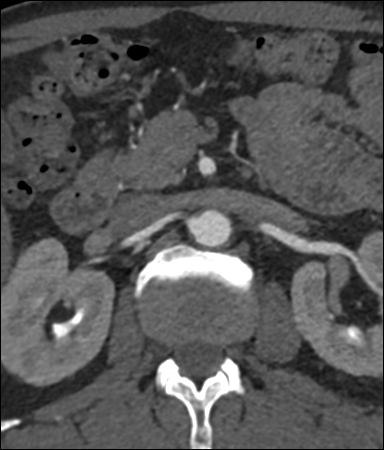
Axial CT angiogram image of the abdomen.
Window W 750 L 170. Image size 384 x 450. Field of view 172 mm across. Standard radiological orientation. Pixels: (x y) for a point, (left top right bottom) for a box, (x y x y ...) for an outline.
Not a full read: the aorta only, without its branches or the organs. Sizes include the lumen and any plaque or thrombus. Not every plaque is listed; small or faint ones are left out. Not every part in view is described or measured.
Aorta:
Abdominal aorta (189 210 230 245): no aneurysm, dissection or stenosis, measuring 19 by 16 mm.
Conclusion:
No aneurysm, dissection or stenosis here.